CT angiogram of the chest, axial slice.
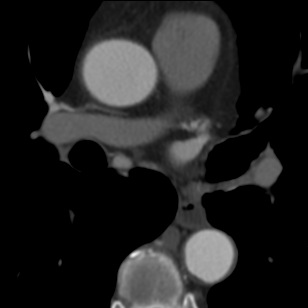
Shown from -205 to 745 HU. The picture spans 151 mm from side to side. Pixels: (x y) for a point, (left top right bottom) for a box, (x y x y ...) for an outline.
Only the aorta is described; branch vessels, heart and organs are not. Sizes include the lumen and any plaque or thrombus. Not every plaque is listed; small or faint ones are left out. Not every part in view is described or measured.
FINDINGS
Proximal ascending aorta (85 41 154 104): not aneurysmal, dissected or narrowed, about 33 mm across. Patent lumen: about 350 HU.
Descending thoracic aorta (183 231 232 283): not aneurysmal, dissected or narrowed, about 25 mm across.
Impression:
No aneurysm, dissection or stenosis here.